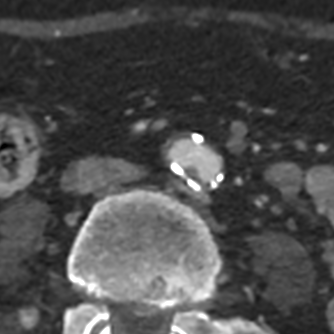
Transverse CT angiography image through the abdomen.
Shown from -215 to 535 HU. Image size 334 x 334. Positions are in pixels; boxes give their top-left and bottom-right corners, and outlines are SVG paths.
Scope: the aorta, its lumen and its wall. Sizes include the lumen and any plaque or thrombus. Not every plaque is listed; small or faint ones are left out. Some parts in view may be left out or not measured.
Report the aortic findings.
Abdominal aorta: outline M192 133H202L207 138V145L219 162L223 182L216 189L197 192L185 189L167 171L171 150Z
- finding: thickened wall, lumen only mildly narrowed
- lumen: outline M183 140H190L193 147L201 146L214 152L219 172L213 180H204L193 164L181 166L173 161L171 150Z, 50% of the cross-section, near 320 HU
- non-calcified wall material: (x=193, y=177), on the posterior side, near 100 HU
- calcified plaque: (x=177, y=169), along the right posterior wall; (x=195, y=186), on the posterior side; (x=197, y=137), on the anterior side; (x=219, y=177), on the left posterior side